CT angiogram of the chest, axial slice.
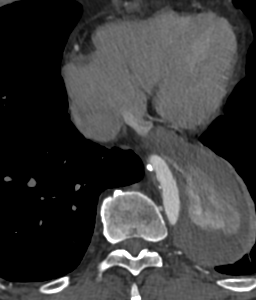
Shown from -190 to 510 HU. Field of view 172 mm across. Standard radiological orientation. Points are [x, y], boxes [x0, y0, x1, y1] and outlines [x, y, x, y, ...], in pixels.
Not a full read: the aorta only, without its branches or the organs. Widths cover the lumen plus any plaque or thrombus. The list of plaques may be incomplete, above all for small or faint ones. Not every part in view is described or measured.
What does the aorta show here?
Descending aorta: [147, 140, 249, 264]
- finding: aneurysm with dissection
- size: short axis about 56 mm (oblique cut)
- true lumen: [170, 195], on the right side
- false lumen: outline [190, 188, 199, 198, 202, 213, 208, 210, 213, 215, 216, 214, 219, 219, 221, 217, 224, 224, 223, 227, 215, 228, 211, 226, 210, 223, 201, 226, 194, 222, 189, 212, 189, 208, 195, 203, 188, 192], on the posterior side, near 190 HU
- non-calcified wall material: outline [151, 171, 155, 172, 155, 177, 159, 182, 156, 186, 153, 182], on the right anterior side; [208, 243]
- wall calcification: [149, 167], on the right anterior side